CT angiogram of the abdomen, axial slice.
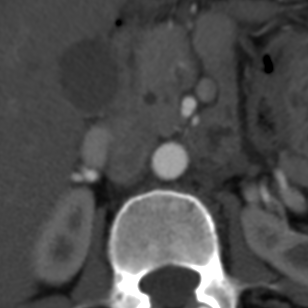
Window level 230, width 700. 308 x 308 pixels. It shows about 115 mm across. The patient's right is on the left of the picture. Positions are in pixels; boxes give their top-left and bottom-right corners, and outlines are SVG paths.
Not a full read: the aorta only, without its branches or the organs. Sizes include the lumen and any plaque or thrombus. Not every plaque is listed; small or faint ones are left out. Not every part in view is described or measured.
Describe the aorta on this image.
[{"segment": "abdominal aorta", "location": "x1=152 y1=144 x2=186 y2=177", "finding": "normal", "size": "about 13 mm across", "lumen": "about 320 HU"}]